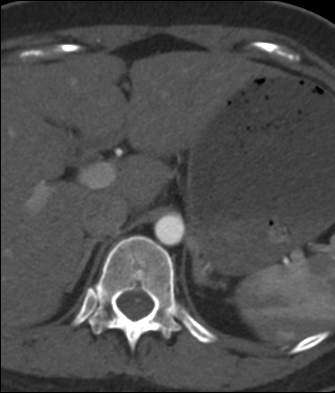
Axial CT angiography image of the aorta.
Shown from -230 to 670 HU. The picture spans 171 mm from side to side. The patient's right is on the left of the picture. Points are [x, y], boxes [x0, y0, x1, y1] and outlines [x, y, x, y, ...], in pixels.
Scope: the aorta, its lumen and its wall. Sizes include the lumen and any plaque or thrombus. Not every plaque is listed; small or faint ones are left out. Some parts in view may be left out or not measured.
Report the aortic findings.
[{"segment": "aorta", "location": "[156, 215, 184, 244]", "finding": "unremarkable", "size": "about 15 mm across", "lumen": "about 450 HU"}]